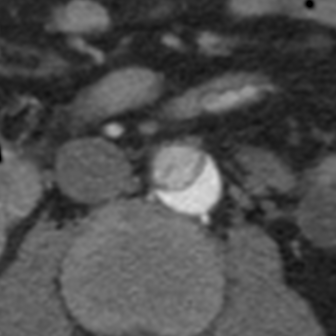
Axial CT angiogram image of the abdomen.
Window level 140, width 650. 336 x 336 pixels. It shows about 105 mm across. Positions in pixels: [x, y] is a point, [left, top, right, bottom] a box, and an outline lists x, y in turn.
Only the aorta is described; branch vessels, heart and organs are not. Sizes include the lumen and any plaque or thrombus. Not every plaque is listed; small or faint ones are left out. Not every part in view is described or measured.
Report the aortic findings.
Abdominal aorta outline [167, 143, 180, 143, 213, 161, 219, 174, 219, 198, 204, 215, 178, 213, 154, 196, 149, 161]: dissection, 25 x 20 mm. True lumen: outline [174, 145, 197, 152, 201, 170, 189, 183, 169, 189, 154, 179, 154, 163, 165, 147], on the right anterior side, about 210 HU. False lumen: [198, 195], along the left posterior wall, near 340 HU.